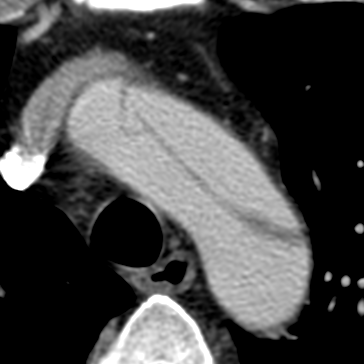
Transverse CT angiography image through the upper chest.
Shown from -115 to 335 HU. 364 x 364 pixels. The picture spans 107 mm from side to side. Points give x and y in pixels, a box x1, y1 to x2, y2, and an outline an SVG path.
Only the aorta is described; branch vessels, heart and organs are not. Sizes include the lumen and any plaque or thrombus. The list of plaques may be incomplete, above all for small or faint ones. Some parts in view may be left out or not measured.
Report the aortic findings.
Aortic arch outline M124 85L160 90L210 117L251 154L288 204L297 222V234L308 249V275L301 300L287 318L267 327L239 320L211 290L205 261L191 233L166 211L150 209L135 189L91 154L100 104Z: dissection, seen along its length, about 30 mm in width. True lumen: (x=219, y=161), about 210 HU. False lumen: outline M107 98L157 133L167 154L175 153L218 203H230L240 222L262 235L306 245V285L287 318L267 327L239 320L211 290L207 263L182 222L158 205L150 208L140 191L91 154L98 109Z, near 200 HU.